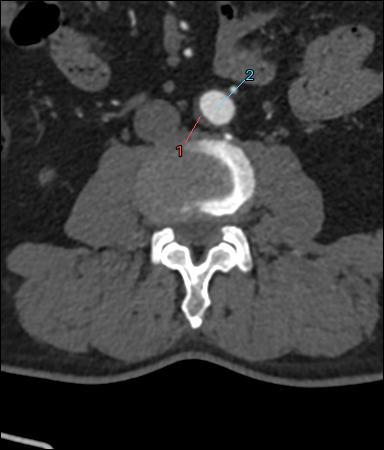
CT angiogram of the abdomen, axial slice.
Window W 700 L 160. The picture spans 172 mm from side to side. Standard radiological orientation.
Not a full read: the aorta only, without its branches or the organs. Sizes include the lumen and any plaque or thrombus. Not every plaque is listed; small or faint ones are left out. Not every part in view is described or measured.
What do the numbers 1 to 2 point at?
1. Non-calcified plaque or thrombus in the abdominal aorta.
2. Patent lumen of the abdominal aorta.
No aneurysm, dissection or stenosis here. Atherosclerosis, with non-calcified plaque or thrombus.